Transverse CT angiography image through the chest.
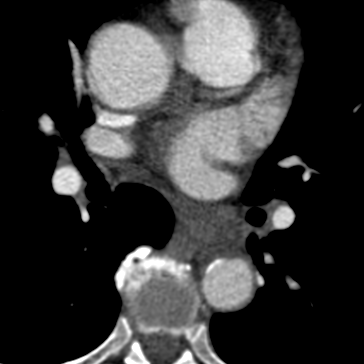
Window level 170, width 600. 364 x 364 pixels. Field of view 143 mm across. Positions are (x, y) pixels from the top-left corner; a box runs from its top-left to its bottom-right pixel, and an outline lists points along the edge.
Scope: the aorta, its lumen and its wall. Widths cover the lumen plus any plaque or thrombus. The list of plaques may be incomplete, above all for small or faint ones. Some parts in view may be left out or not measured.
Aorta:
Ascending aorta (89, 25)-(168, 108): not aneurysmal, dissected or narrowed, 33 x 31 mm.
Descending thoracic aorta (203, 258)-(250, 307): no aneurysm, dissection or stenosis, diameter about 19 mm. Patent lumen: near 280 HU. Calcified plaque: (211, 266), on the right anterior side.
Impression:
No aneurysm, dissection or stenosis here. Atherosclerosis, with calcified plaque.